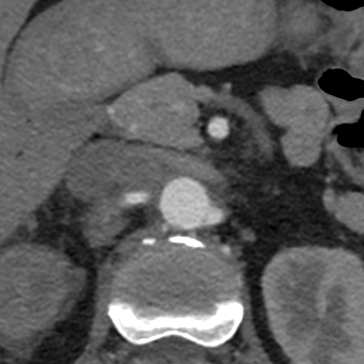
CT angiography of the abdomen, axial slice.
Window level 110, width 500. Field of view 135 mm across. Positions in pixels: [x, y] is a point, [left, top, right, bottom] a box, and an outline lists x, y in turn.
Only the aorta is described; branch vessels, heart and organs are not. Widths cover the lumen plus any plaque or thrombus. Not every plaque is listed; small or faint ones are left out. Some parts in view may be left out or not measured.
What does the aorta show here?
Abdominal aorta [163, 179, 209, 227]: no aneurysm, dissection or stenosis, diameter about 18 mm. Patent lumen: about 220 HU.